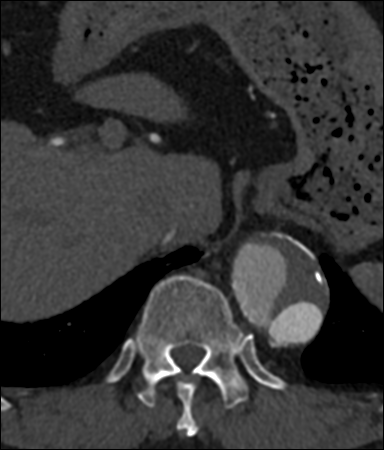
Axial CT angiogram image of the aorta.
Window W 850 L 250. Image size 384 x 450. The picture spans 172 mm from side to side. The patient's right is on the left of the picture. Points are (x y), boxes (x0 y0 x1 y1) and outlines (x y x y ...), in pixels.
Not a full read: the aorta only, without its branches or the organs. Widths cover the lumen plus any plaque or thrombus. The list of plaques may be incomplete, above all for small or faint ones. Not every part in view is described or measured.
Aorta:
Aorta (231 231 330 347): dissected, with a true and a false lumen, about 41 mm wide, cut at a slant. True lumen: outline (298 302 312 303 320 309 321 322 314 335 305 342 280 342 272 338 269 328 265 326 266 321 273 320 283 308), on the left posterior side, near 360 HU. False lumen: outline (248 243 276 249 284 260 284 269 290 278 287 290 272 302 272 312 260 326 245 316 234 291 234 261 242 247), along the right wall, near 210 HU. Non-calcified wall material: outline (264 231 298 248 314 264 320 264 321 270 316 270 312 277 323 296 329 297 325 312 315 303 299 300 284 306 272 317 273 302 288 290 291 278 284 257 276 248 247 242 254 234 261 233 263 237), on the left anterior side. Calcified plaque: (318 277), along the left wall.
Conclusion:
Dissection of the aorta. Aortic wall calcification.